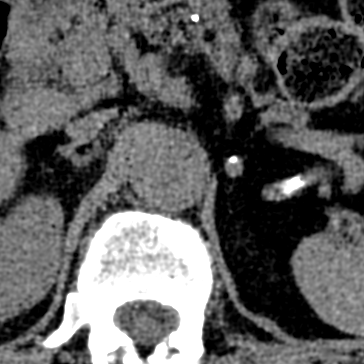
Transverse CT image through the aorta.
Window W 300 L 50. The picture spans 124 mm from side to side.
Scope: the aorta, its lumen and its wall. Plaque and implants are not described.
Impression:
This is an unenhanced scan. Attenuation in the aorta is near 50 HU. No aortic aneurysm.